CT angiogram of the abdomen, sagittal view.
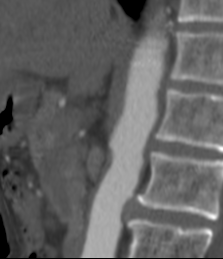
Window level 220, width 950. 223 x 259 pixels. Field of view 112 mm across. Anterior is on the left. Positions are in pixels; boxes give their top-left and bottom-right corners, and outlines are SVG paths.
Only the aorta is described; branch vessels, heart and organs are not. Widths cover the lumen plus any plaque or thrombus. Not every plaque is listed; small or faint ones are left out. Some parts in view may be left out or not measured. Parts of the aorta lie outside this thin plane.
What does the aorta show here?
Aorta from the diaphragm to the abdominal part: outline M148 38L164 44L157 88L165 92L146 138V168L139 170L136 193L125 207L116 257H75L84 233L85 207L109 170L107 137L124 109L114 106V94L127 88L136 50Z
- finding: not aneurysmal, dissected or narrowed
- size: only partly in this plane
- non-calcified plaque or thrombus: (x=81, y=245); (x=88, y=213); (x=120, y=99)